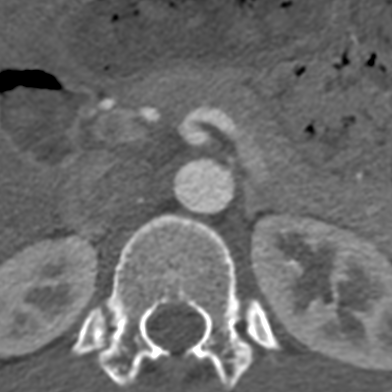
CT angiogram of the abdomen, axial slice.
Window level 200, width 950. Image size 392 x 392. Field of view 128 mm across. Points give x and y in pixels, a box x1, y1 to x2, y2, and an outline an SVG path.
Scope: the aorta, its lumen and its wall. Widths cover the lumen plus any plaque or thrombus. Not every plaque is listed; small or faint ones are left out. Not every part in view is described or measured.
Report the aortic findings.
Abdominal aorta x1=175 y1=159 x2=232 y2=212: unremarkable, diameter about 18 mm.